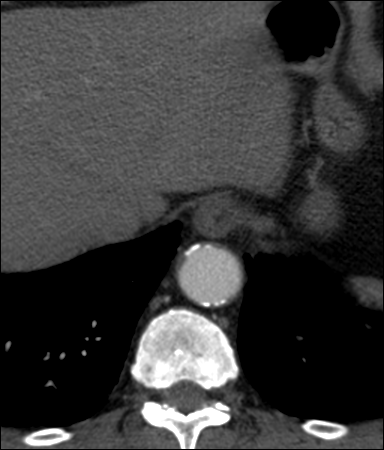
CT angiography of the aorta, axial slice.
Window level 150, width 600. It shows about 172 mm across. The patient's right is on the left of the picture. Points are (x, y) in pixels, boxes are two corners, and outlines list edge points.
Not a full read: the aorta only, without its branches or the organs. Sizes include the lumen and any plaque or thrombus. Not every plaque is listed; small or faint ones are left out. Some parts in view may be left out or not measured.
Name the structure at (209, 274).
Patent lumen of the aorta.
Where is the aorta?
(174, 240)-(243, 306).
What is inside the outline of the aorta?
Patent lumen: outline (213, 248) (228, 252) (236, 260) (240, 276) (239, 285) (227, 299) (218, 296) (211, 301) (204, 298) (192, 299) (180, 285) (179, 271) (186, 258) (197, 251) (210, 251). Non-calcified plaque or thrombus: (179, 263), on the right side, near 30 HU. Calcified plaque: (195, 247), along the right anterior wall; (206, 304), along the posterior wall.
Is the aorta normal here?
No aneurysm, dissection or stenosis.
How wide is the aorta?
Diameter about 30 mm.